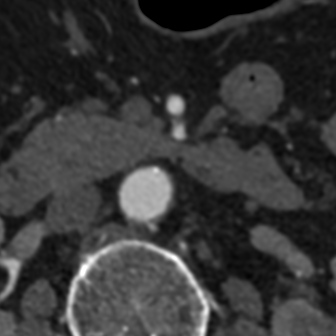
CT angiography of the abdomen, axial slice.
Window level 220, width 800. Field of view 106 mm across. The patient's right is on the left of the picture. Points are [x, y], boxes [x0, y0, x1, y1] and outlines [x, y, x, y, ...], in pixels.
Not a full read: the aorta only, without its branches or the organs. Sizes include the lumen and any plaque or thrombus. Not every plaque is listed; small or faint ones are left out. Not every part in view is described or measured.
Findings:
Abdominal aorta [120, 168, 170, 221]: not aneurysmal, dissected or narrowed, about 17 mm across.
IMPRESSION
No aneurysm, dissection or stenosis here.